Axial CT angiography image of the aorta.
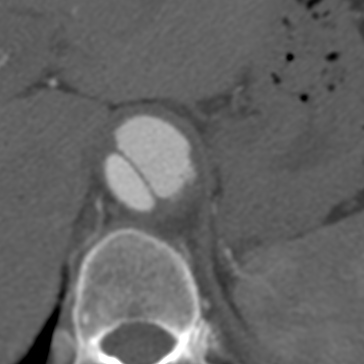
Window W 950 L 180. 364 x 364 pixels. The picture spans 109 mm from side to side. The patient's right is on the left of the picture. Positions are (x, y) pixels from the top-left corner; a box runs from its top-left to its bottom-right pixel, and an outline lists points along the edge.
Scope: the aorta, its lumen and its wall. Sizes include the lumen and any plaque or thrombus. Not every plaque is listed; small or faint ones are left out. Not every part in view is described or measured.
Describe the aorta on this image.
Aorta (106, 117)-(192, 207): dissected, with a true and a false lumen, diameter about 26 mm. True lumen: outline (110, 155) (120, 155) (143, 180) (151, 195) (147, 207) (129, 205) (108, 184) (106, 159), on the right posterior side, about 370 HU. False lumen: (158, 151), along the left anterior wall, about 330 HU.